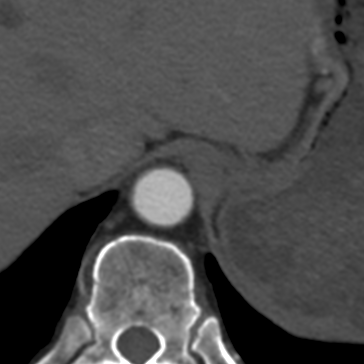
CT angiography of the aorta, axial slice.
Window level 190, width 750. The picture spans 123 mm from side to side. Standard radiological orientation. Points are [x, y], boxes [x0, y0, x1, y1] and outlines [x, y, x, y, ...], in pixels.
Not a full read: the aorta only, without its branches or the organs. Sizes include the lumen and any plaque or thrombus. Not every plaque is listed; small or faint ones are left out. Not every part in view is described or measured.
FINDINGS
Aorta [135, 168, 191, 225]: not aneurysmal, dissected or narrowed, diameter about 20 mm.
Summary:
No aneurysm, dissection or stenosis here.